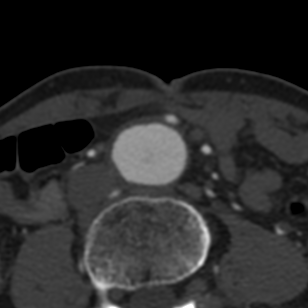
CT angiography of the abdomen, axial slice.
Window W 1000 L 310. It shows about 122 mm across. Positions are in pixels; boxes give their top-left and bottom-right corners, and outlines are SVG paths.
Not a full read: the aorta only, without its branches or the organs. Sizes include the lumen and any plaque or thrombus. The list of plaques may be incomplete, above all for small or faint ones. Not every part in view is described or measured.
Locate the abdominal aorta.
x1=106 y1=117 x2=190 y2=189.
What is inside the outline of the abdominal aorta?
Contrast-filled lumen: outline M147 124L171 127L185 145V165L166 184L126 180L111 156L116 139L125 129Z, about 380 HU. Non-calcified wall material: (x=135, y=186), on the posterior side; outline M138 117H162L174 122L185 133L190 151L187 152L181 135L171 126L162 123L133 125L125 128L115 139L110 155L115 166L109 168L106 148L111 136L123 124Z, on the anterior side.
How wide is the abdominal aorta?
Measuring 34 by 29 mm.
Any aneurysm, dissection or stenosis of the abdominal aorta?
Aneurysm.